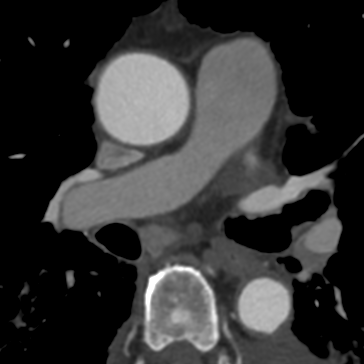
CT angiography of the chest, axial slice.
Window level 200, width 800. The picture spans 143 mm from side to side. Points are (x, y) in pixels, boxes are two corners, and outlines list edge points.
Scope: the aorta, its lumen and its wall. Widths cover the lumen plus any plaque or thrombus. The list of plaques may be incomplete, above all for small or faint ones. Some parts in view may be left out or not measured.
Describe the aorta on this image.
Proximal ascending aorta (94, 53)-(189, 146): borderline in width, below aneurysm size; no dissection or stenosis, about 38 mm across. Patent lumen: near 360 HU.
Descending aorta (236, 277)-(290, 334): not aneurysmal, dissected or narrowed, diameter about 22 mm. Patent lumen: near 370 HU.